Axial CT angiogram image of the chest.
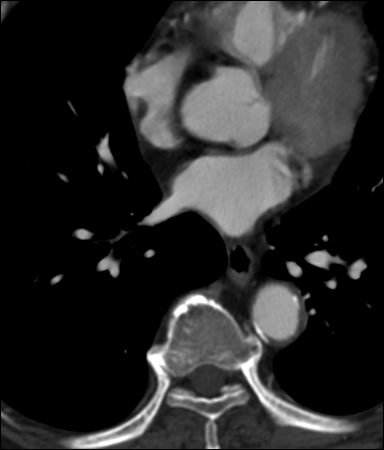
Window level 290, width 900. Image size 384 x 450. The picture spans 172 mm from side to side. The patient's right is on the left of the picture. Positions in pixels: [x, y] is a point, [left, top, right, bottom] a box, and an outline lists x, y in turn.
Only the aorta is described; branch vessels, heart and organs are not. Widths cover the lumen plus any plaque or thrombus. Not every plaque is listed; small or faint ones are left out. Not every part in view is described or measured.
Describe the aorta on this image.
Descending thoracic aorta: [251, 282, 305, 344]
- finding: single lumen, without aneurysm or stenosis
- size: short axis about 24 mm (oblique cut)
- contrast-filled lumen: [276, 312]
- non-calcified wall material: [273, 340], on the posterior side; [290, 289], on the left anterior side; outline [302, 307, 305, 307, 305, 323, 303, 328, 299, 329, 297, 309], on the left side
- calcified plaque: [259, 331], on the right posterior side